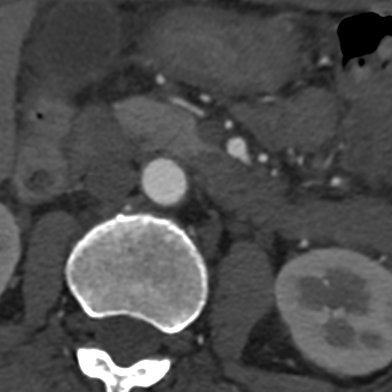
Axial CT angiography image of the abdomen.
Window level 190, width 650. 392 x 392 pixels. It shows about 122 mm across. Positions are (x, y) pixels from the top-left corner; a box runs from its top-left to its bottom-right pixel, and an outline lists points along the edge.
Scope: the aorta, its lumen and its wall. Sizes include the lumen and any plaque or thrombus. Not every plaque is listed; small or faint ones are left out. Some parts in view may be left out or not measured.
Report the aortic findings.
Abdominal aorta: (143, 160)-(185, 202)
- finding: not aneurysmal, dissected or narrowed
- size: 14 x 13 mm